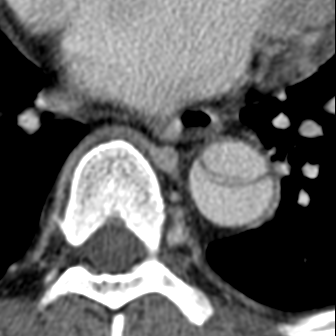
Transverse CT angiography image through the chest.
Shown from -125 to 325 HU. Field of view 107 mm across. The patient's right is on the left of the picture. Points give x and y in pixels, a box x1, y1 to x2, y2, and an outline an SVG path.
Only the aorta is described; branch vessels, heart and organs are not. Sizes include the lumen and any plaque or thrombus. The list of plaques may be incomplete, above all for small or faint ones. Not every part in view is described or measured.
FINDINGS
Descending aorta x1=191 y1=142 x2=272 y2=225: dissected, with a true and a false lumen, 27 x 26 mm. True lumen: outline M223 142L246 144L264 160L266 171L255 172L246 179L237 175L227 181L220 178L219 172L207 170L202 155L213 144Z, along the anterior wall. False lumen: (x=231, y=204), on the posterior side, about 190 HU.
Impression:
Dissection of the descending aorta.